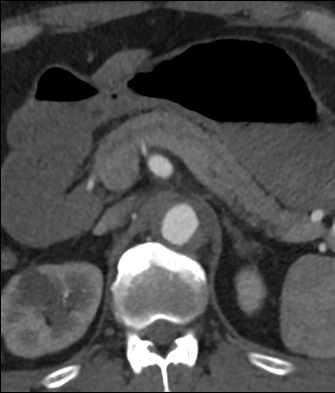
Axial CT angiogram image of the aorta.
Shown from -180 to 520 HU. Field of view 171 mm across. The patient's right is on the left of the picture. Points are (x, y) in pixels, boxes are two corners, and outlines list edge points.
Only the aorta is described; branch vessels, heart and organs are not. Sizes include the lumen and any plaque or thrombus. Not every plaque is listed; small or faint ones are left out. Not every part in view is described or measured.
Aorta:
Aorta (151, 191)-(210, 248): non-enhancing thickening of the wall that narrows the lumen, measuring 33 by 27 mm. Lumen: outline (177, 204) (187, 204) (198, 221) (188, 240) (181, 244) (172, 243) (161, 232) (162, 221) (168, 211), taking 40% of the vessel's area. Wall thickening: (163, 204), around most of the circumference, near 60 HU.
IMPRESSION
Non-enhancing wall thickening of the aorta.